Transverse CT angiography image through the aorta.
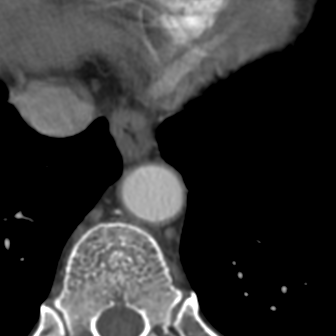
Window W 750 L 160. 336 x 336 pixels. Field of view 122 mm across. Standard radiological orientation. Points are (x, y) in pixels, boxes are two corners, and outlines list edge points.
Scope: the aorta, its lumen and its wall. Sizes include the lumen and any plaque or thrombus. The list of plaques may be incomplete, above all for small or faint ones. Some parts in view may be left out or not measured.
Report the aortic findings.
Aorta (123, 166)-(181, 220): not aneurysmal, dissected or narrowed, diameter about 21 mm.